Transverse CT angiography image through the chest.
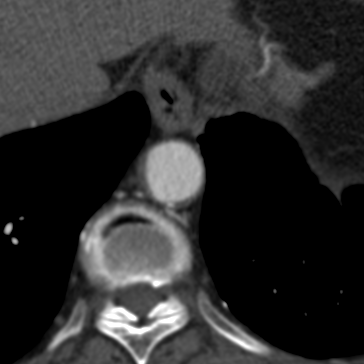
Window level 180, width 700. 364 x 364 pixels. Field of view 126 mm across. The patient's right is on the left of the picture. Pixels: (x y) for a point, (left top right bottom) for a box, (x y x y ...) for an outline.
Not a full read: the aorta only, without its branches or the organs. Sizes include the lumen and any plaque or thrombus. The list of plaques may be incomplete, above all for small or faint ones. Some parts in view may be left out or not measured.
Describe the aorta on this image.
Descending aorta: (138 138 209 208)
- finding: no aneurysm, dissection or stenosis
- size: 25 x 24 mm
- lumen: (173 171), about 300 HU
- non-calcified wall material: outline (144 153 149 154 147 181 154 201 146 197 138 181 138 165), along the right wall; outline (193 145 207 160 209 181 199 199 187 207 176 208 176 200 187 198 200 185 202 167 192 150), along the left wall